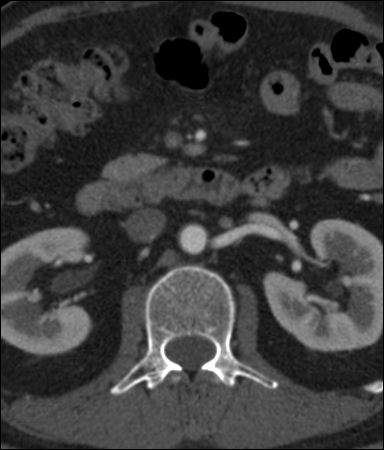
Axial CT angiogram image of the abdomen.
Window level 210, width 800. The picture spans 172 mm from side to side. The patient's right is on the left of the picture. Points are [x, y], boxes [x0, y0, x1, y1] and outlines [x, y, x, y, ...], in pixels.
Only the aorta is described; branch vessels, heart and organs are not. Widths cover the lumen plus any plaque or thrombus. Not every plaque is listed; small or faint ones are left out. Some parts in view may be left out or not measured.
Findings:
Abdominal aorta outline [187, 227, 199, 227, 204, 232, 204, 244, 198, 251, 188, 251, 182, 245, 182, 232]: unremarkable, measuring 12 by 10 mm.
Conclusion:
Normal aorta here.